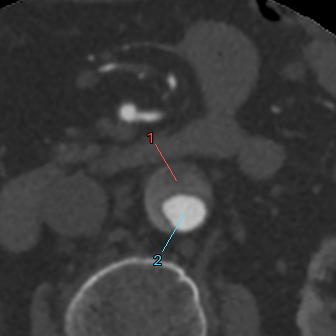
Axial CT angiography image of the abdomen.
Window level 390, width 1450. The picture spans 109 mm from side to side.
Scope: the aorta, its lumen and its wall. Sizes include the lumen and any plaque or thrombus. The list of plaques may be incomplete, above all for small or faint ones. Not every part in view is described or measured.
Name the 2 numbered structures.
1. False lumen of the abdominal aorta.
2. True lumen of the abdominal aorta.
Dissection of the abdominal aorta.